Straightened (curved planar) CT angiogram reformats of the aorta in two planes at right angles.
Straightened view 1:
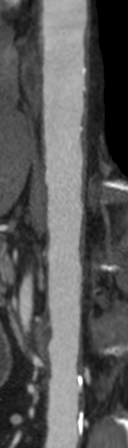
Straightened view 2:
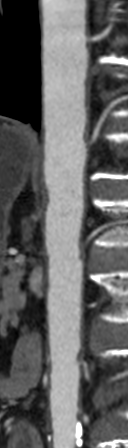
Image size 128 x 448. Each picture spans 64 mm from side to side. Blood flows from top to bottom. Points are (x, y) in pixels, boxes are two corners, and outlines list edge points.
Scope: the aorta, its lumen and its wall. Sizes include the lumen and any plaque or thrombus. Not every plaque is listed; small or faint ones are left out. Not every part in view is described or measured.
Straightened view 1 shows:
Aorta from the descending thoracic part to the abdominal part (41, 0)-(88, 447): single lumen, without aneurysm or stenosis, up to about 21 mm wide on this picture. Calcified plaque: (80, 380); (80, 423).
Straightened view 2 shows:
Aorta from the descending thoracic part to the abdominal part (41, 0)-(88, 447): not aneurysmal, dissected or narrowed, greatest width here about 22 mm. Non-calcified plaque or thrombus: (46, 196); (50, 431). Calcified plaque: (79, 429).
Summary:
No aneurysm, dissection or stenosis here. Atherosclerosis, with calcified and non-calcified wall material.